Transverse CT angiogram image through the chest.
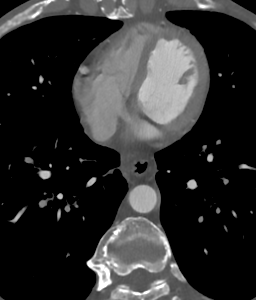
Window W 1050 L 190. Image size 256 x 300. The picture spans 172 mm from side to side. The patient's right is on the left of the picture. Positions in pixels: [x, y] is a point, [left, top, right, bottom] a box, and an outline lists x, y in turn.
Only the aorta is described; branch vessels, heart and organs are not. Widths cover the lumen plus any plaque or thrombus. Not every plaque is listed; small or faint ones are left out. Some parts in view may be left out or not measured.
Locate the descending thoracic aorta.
[130, 186, 155, 211].
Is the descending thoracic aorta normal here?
Not aneurysmal, dissected or narrowed.
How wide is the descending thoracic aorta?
About 18 mm across.
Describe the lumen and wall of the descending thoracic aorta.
Patent lumen: near 370 HU.